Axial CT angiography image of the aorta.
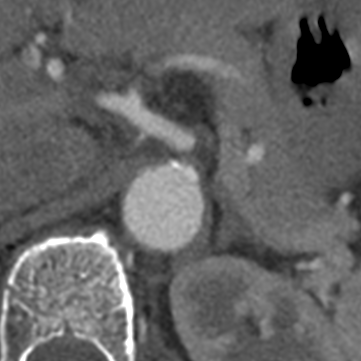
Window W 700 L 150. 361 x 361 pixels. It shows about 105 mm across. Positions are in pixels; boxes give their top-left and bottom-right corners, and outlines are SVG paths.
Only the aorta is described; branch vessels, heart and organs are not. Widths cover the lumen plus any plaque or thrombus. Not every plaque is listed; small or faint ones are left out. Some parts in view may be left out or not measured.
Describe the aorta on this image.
Aorta x1=125 y1=164 x2=203 y2=248: single lumen, without aneurysm or stenosis, diameter about 24 mm.